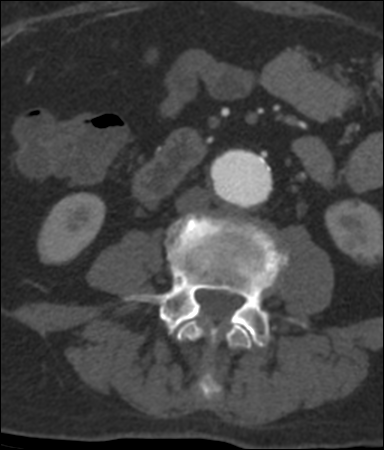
Transverse CT angiography image through the abdomen.
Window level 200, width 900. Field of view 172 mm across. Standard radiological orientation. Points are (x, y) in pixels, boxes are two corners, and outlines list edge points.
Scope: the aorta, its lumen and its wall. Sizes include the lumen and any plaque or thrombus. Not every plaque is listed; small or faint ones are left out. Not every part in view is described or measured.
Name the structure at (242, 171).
Lumen of the abdominal aorta.
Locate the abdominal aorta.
(206, 150)-(272, 212).
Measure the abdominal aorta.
About 29 mm across.
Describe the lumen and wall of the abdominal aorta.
Lumen: (242, 171). Non-calcified plaque or thrombus: outline (206, 174) (210, 175) (215, 194) (227, 203) (240, 207) (241, 211) (225, 209) (210, 197) (206, 187), on the right posterior side, near 40 HU.
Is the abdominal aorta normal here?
Aneurysmal dilatation.